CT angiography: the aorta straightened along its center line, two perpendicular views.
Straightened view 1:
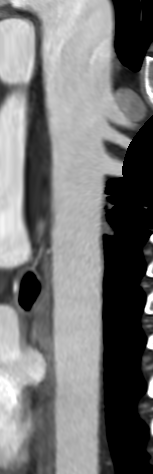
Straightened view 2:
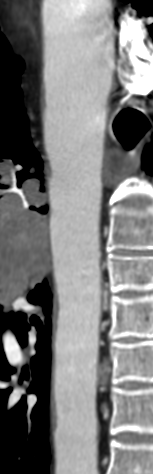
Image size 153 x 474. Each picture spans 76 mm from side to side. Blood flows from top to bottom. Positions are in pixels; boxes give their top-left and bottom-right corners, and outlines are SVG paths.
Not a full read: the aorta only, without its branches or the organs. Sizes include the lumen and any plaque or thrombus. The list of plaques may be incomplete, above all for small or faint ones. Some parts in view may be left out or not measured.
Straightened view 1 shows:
[{"segment": "aorta from the ascending part to the descending thoracic part", "location": "outline M35 0H106L111 19L107 82L117 111L104 119L111 130L99 141L105 172L100 176L97 210L95 473H57L55 155L42 47L44 24L24 6Z", "finding": "single lumen, without dissection or stenosis; this cut does not show the true width", "size": "up to about 34 mm wide on this picture"}]
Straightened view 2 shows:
[{"segment": "aorta from the ascending part to the descending thoracic part", "location": "x1=41 y1=0 x2=115 y2=473", "finding": "no dissection or stenosis seen; the true width is hard to judge on this cut", "size": "greatest width here about 33 mm", "non-calcified plaque or thrombus": "(x=56, y=310)"}]
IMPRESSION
No dissection or stenosis here. Atherosclerosis, with non-calcified plaque or thrombus.